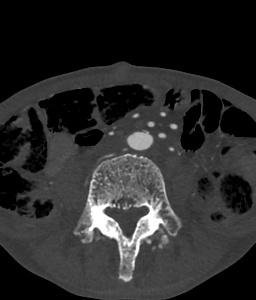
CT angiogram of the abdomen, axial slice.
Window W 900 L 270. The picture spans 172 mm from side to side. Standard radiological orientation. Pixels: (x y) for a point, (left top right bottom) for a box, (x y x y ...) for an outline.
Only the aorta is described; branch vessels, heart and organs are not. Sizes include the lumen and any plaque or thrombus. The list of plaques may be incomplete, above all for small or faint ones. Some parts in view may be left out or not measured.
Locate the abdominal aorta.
Outline (141 129 146 129 148 131 151 136 151 143 146 148 136 149 129 144 128 138).
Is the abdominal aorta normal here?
Not aneurysmal, dissected or narrowed.
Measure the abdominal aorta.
16 x 13 mm.
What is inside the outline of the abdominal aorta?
Lumen: near 430 HU.